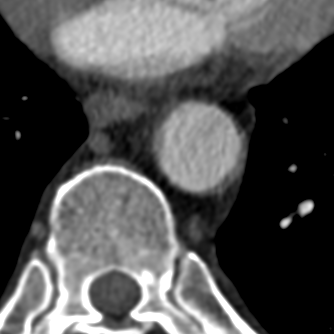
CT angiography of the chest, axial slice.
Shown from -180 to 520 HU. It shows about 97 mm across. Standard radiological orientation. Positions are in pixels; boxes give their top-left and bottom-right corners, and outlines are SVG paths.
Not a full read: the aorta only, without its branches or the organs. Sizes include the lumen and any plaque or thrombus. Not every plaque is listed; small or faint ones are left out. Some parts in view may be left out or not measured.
FINDINGS
Descending aorta outline M169 105L215 107L235 129L239 138L235 163L211 187H183L155 159V119Z: no aneurysm, dissection or stenosis, about 25 mm across. Non-calcified wall material: (x=158, y=135), on the right anterior side, near 90 HU.
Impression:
No aneurysm, dissection or stenosis here. Atherosclerosis, with non-calcified plaque or thrombus.